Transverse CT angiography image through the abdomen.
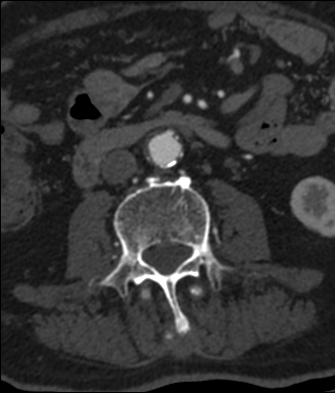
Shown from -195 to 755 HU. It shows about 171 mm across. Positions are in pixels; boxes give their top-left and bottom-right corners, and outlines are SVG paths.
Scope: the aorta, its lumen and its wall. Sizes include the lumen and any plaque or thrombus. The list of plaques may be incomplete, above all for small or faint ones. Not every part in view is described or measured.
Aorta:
Abdominal aorta outline M157 130L172 132L181 140L182 155L171 168H161L152 163L145 154V141L152 132Z: not aneurysmal, dissected or narrowed, about 20 mm across. Lumen: outline M168 131L172 133V138L180 148L176 155L177 158L165 164H159L153 159L149 143L152 139Z. Non-calcified wall material: (x=148, y=153), on the right posterior side; (x=155, y=134), on the right anterior side. Wall calcification: (x=172, y=163), along the posterior wall.
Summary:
No aneurysm, dissection or stenosis here. Atherosclerosis, with calcified plaque and non-calcified plaque or thrombus.